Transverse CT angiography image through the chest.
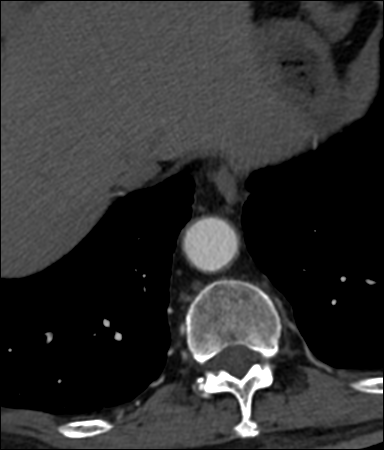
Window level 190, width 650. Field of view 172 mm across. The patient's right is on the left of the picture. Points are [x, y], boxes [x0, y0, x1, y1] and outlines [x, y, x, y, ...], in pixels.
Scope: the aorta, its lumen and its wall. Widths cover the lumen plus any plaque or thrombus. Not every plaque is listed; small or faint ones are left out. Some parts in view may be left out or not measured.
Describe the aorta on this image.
Descending thoracic aorta [185, 218, 236, 270]: not aneurysmal, dissected or narrowed, about 23 mm across.